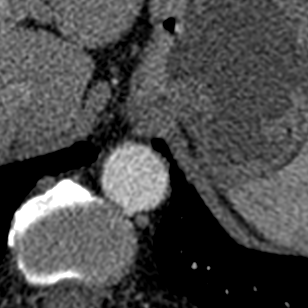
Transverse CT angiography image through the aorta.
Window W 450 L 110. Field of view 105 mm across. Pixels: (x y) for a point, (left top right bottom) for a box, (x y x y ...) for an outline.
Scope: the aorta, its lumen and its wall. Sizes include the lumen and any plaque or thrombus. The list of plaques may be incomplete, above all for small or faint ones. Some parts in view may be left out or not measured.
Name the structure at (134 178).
Contrast-filled lumen of the aorta.
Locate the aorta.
Outline (124 145 146 147 164 167 166 187 154 206 126 210 102 188 108 157).
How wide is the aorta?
About 22 mm across.
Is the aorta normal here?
Not aneurysmal, dissected or narrowed.
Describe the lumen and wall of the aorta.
Contrast-filled lumen: near 190 HU.